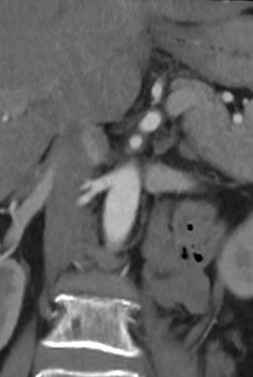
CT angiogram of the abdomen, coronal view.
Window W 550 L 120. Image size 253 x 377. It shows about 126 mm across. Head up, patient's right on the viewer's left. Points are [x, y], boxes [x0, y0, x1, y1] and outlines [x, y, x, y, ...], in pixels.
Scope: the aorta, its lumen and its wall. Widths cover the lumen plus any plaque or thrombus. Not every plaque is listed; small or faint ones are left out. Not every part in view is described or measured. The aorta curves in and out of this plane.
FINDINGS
Abdominal aorta [104, 169, 138, 248]: no aneurysm, dissection or stenosis, greatest width here about 14 mm.
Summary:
No aneurysm, dissection or stenosis here.